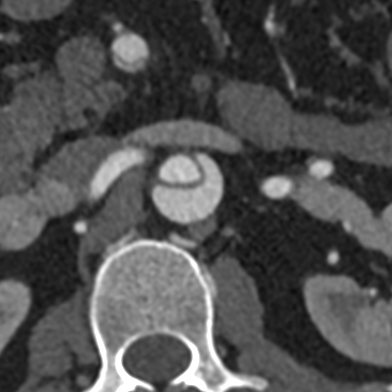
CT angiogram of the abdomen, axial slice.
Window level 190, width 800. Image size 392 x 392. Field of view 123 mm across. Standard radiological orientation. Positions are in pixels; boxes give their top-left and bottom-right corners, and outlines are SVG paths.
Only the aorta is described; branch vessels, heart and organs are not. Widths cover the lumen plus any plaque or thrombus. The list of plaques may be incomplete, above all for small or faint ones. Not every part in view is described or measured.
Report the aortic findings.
Abdominal aorta: x1=155 y1=156 x2=220 y2=222
- finding: dissection, with two lumens
- size: measuring 22 by 20 mm
- true lumen: outline M172 156H187L201 176L185 183L161 179V167Z, along the right anterior wall, about 380 HU
- false lumen: (x=186, y=204), on the posterior side, near 350 HU